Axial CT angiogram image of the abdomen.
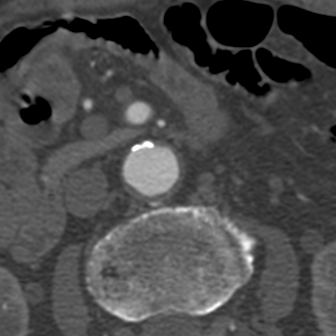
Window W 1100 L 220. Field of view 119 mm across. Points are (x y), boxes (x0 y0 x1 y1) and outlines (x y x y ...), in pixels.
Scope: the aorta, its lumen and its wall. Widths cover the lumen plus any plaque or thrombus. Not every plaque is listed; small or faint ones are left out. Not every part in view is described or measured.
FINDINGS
Abdominal aorta (124 141 176 193): single lumen, without aneurysm or stenosis, 20 x 18 mm. Lumen: about 410 HU. Calcified plaque: (136 147), on the anterior side.
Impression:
No aneurysm, dissection or stenosis here. Aortic wall calcification.